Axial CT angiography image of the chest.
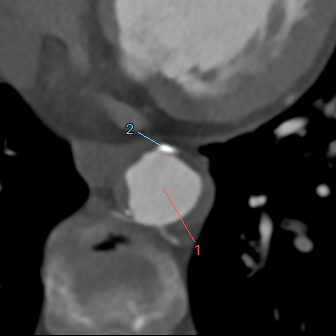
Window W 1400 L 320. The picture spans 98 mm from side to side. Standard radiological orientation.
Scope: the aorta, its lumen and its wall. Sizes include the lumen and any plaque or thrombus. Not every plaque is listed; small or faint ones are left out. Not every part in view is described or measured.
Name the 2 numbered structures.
1. Lumen of the descending aorta.
2. Wall calcification in the descending aorta.
No aneurysm, dissection or stenosis here. Atherosclerosis, with aortic wall calcification.